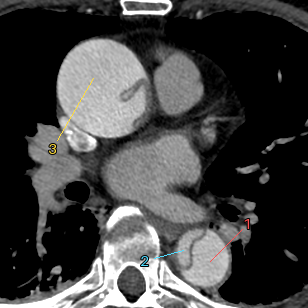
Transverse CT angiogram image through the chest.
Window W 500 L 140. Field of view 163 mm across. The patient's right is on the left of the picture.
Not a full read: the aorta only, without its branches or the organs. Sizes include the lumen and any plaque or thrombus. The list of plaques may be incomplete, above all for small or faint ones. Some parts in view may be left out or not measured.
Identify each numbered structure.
1. False lumen of the descending aorta.
2. True lumen of the descending aorta.
3. False lumen of the ascending aorta.
Aneurysm with dissection of the ascending aorta. Dissection of the descending aorta. The ascending aorta is involved: Stanford type A.